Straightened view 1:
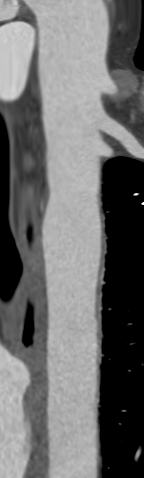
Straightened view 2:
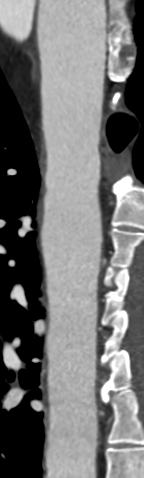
CT angiogram: the aorta straightened along its center line, two perpendicular views.
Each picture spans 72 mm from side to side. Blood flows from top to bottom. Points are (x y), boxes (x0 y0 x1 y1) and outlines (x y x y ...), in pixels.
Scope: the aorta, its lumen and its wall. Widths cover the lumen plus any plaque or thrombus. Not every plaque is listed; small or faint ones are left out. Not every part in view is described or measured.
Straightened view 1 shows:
Aorta from the ascending part to the descending thoracic part outline (23 0 101 0 106 9 104 62 116 88 102 97 105 114 98 132 96 195 104 220 100 236 106 247 100 247 94 297 96 477 49 477 50 442 45 438 49 305 42 244 50 198 48 149 38 21): single lumen, without aneurysm or stenosis, up to about 34 mm wide on this picture. Non-calcified wall material: (103 243).
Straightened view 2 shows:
Aorta from the ascending part to the descending thoracic part outline (40 0 103 0 106 16 107 41 97 144 97 200 102 237 95 296 93 381 98 416 95 477 47 477 51 405 46 346 49 296 42 246 43 223 37 219 41 185 45 183 38 166 43 145 42 69 37 33): not aneurysmal, dissected or narrowed, up to about 34 mm wide on this picture. Non-calcified wall material: (41 212); (43 163).
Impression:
No aneurysm, dissection or stenosis here. Atherosclerosis, with non-calcified plaque or thrombus.